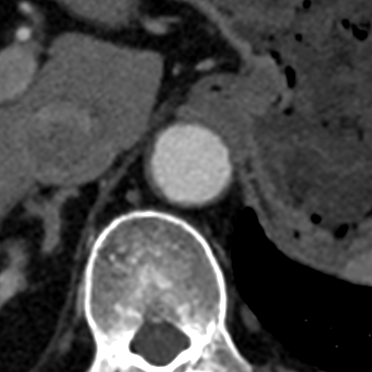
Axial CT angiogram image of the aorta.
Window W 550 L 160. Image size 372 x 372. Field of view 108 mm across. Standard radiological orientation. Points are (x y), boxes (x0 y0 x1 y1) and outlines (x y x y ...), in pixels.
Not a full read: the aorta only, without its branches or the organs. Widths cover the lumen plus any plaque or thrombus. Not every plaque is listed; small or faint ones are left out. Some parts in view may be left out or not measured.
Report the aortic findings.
[{"segment": "aorta", "location": "(145 125 230 207)", "finding": "not aneurysmal, dissected or narrowed", "size": "diameter about 24 mm", "non-calcified wall material": "(154 186), on the right side, about 70 HU"}]